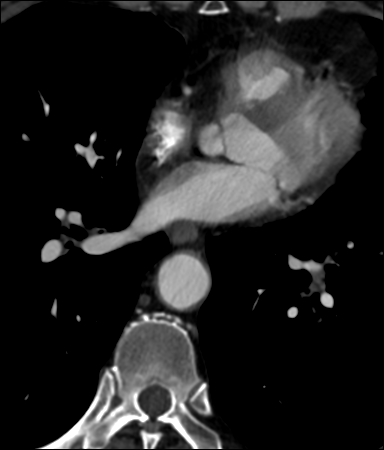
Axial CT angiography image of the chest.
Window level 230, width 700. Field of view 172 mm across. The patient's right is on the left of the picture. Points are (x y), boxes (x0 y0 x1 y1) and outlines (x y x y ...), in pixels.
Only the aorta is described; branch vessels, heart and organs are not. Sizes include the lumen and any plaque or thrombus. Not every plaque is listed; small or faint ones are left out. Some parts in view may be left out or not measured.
Aorta:
Descending aorta (159 255 207 308): single lumen, without aneurysm or stenosis, diameter about 23 mm. Patent lumen: about 350 HU.
Summary:
No aneurysm, dissection or stenosis here.